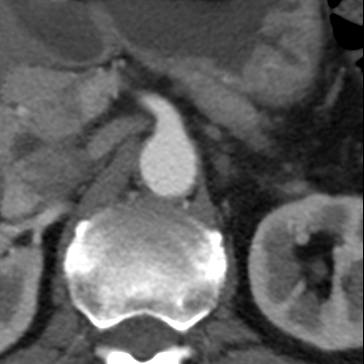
Axial CT angiogram image of the abdomen.
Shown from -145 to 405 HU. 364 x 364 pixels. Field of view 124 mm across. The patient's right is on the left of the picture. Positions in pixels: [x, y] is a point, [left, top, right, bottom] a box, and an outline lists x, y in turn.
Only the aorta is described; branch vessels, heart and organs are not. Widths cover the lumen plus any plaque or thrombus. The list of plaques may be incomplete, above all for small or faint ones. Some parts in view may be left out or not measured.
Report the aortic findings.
Abdominal aorta [140, 131, 200, 197]: no aneurysm, dissection or stenosis, diameter about 22 mm.